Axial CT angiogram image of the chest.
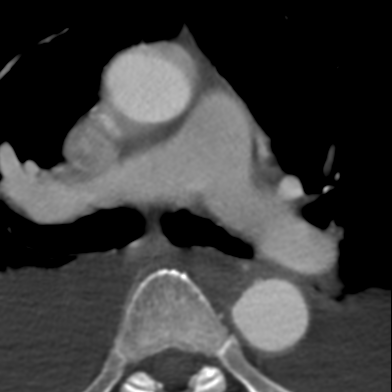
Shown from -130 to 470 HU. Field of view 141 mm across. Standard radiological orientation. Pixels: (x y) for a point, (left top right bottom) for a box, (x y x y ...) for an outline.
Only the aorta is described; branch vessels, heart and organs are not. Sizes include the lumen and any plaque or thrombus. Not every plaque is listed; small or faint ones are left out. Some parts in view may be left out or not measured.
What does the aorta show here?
Ascending aorta outline (138 47 155 47 163 53 179 49 189 59 187 74 191 95 185 106 170 119 135 123 110 108 110 93 106 85 108 70 121 55): not aneurysmal, dissected or narrowed, 32 x 28 mm.
Descending aorta outline (267 279 290 283 299 292 307 311 303 332 282 349 261 349 233 321 233 307 242 295 256 281): single lumen, without aneurysm or stenosis, measuring 26 by 25 mm.